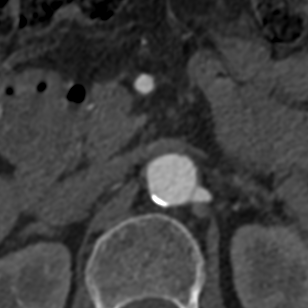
Transverse CT angiogram image through the aorta.
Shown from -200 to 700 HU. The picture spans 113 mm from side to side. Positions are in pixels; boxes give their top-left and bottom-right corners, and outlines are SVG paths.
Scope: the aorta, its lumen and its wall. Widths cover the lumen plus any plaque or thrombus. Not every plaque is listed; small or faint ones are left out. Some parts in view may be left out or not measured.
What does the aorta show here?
Aorta outline M163 155L186 157L193 164L195 185L198 187L195 199L174 205H158L150 197L148 165Z: not aneurysmal, dissected or narrowed, 20 x 19 mm. Calcified plaque: (x=157, y=200), on the right posterior side.